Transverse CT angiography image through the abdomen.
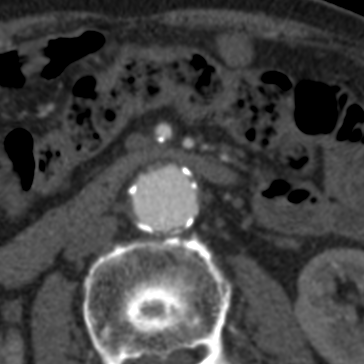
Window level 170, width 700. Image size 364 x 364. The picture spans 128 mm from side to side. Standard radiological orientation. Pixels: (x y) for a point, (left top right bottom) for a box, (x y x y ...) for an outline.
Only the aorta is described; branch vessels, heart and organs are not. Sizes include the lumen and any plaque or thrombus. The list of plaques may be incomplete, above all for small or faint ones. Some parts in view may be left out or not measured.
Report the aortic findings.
Abdominal aorta (131 162 198 233): single lumen, without aneurysm or stenosis, about 25 mm across. Contrast-filled lumen: outline (167 166 177 168 189 178 187 188 193 191 194 201 191 210 175 228 163 231 136 214 132 195 136 191 136 182 143 175). Non-calcified wall material: (156 166), on the anterior side, about 90 HU. Calcified plaque: (146 227), along the right posterior wall; (186 171), on the left anterior side; (189 222), on the left posterior side; (193 185), on the left side.